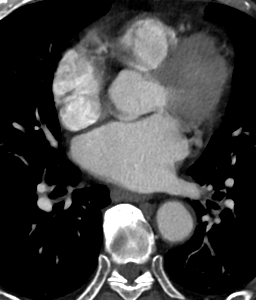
Transverse CT angiography image through the chest.
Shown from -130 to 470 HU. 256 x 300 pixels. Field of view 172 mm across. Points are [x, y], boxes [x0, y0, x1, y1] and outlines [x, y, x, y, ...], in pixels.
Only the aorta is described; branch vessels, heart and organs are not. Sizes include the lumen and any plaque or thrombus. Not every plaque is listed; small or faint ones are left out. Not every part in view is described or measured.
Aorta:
Descending thoracic aorta outline [169, 202, 183, 203, 188, 206, 194, 214, 193, 226, 181, 238, 169, 239, 162, 234, 159, 228, 158, 211]: not aneurysmal, dissected or narrowed, diameter about 25 mm. Non-calcified wall material: [190, 212], along the left anterior wall, about 40 HU.
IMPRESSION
No aneurysm, dissection or stenosis here. Atherosclerosis, with non-calcified plaque or thrombus.